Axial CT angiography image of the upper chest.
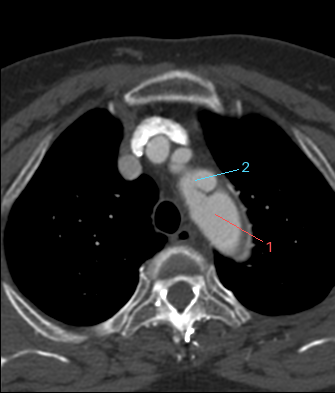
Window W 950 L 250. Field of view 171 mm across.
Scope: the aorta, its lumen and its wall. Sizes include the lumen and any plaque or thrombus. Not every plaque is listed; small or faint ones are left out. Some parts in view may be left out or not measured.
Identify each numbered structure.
1. False lumen of the aortic arch.
2. True lumen of the aortic arch.
Dissection in part of the aortic arch.